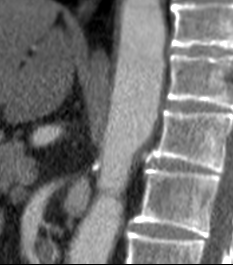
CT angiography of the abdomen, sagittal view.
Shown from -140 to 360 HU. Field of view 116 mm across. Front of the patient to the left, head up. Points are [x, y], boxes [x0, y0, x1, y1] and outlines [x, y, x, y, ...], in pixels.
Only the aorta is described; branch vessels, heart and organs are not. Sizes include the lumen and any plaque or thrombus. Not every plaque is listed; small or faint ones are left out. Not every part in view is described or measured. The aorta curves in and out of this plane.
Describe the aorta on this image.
Aorta from the descending thoracic part to the abdominal part: outline [120, 0, 161, 0, 166, 46, 162, 48, 158, 121, 133, 171, 126, 174, 122, 223, 108, 262, 65, 263, 73, 235, 92, 207, 98, 188, 101, 170, 94, 167, 116, 74, 114, 13]
- finding: single lumen, without aneurysm or stenosis
- size: up to about 24 mm wide on this picture
- non-calcified wall material: outline [120, 0, 124, 0, 120, 51, 115, 57, 113, 53, 116, 33, 114, 31, 117, 25, 114, 13, 115, 5]; outline [120, 187, 124, 191, 122, 193, 125, 201, 123, 205, 116, 199]; outline [138, 148, 141, 149, 140, 157, 136, 160, 132, 171, 129, 172, 132, 155]
- calcified plaque: [95, 167]